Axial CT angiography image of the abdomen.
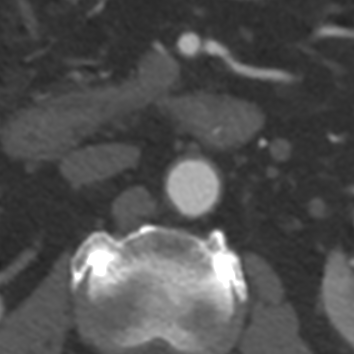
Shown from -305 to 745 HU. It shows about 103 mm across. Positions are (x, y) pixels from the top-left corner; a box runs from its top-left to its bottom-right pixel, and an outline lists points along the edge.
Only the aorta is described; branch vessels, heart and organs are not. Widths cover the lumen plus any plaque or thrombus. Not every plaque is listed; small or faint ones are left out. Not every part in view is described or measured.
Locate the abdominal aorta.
Outline (185, 161) (199, 161) (216, 178) (216, 196) (199, 213) (185, 213) (168, 191) (168, 178).
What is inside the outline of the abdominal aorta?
Lumen: near 410 HU.
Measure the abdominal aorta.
Diameter about 15 mm.
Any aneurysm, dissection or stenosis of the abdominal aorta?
Single lumen, without aneurysm or stenosis.